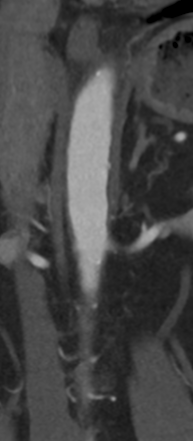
Coronal CT angiography reformat of the abdominal aorta.
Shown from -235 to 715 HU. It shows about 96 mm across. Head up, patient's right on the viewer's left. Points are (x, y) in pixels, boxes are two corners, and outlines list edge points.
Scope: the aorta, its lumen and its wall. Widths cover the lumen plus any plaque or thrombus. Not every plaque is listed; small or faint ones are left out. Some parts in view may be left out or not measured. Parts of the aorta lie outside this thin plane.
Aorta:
Aorta from the diaphragm to the abdominal part (67, 70)-(112, 293): not aneurysmal, dissected or narrowed, greatest width here about 20 mm.
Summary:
No aneurysm, dissection or stenosis here.